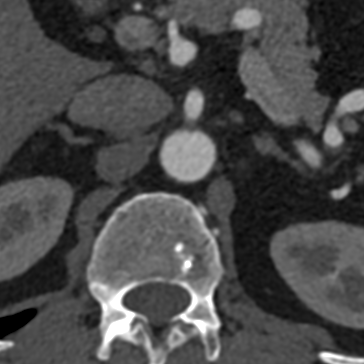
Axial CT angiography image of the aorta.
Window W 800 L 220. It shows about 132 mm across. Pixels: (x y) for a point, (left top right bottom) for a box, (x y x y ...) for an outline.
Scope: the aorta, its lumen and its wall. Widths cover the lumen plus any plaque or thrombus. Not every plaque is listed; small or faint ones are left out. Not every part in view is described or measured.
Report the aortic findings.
Aorta outline (178 131 203 133 214 146 214 160 208 171 195 180 180 180 161 163 165 141): not aneurysmal, dissected or narrowed, diameter about 19 mm.